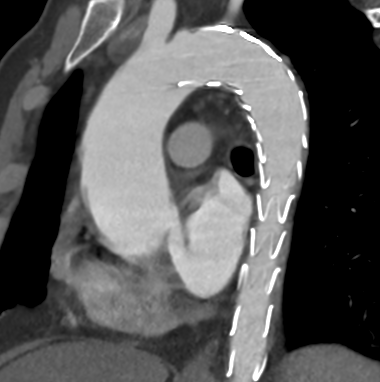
CT angiography, oblique sagittal view along the aortic arch.
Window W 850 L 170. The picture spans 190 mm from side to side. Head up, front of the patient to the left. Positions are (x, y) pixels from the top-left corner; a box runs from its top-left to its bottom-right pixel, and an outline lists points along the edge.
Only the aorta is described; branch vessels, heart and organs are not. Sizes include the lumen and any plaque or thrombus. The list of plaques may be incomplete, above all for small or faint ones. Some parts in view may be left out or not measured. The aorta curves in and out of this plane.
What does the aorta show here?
Aorta from the ascending part to the descending thoracic part (81, 28)-(304, 381): borderline calibre in the ascending part; not dissected or narrowed, greatest width here about 39 mm. Non-calcified wall material: (276, 292); (288, 226). Bright stent struts ring the lumen.